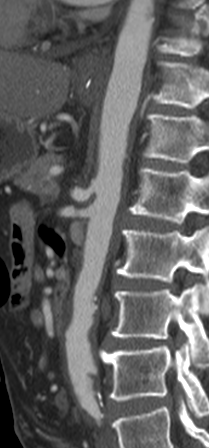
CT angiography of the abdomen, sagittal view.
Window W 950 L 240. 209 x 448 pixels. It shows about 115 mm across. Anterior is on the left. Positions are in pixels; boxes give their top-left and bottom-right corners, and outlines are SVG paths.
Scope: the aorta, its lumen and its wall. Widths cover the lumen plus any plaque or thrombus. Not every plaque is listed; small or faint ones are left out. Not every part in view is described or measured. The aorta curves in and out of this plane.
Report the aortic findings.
Aorta from the descending thoracic part to the abdominal part outline M133 0H159V9L128 124L119 199L98 282L91 338L103 405L86 410L68 390L62 339L84 262L90 217L82 212L96 198L89 188L99 171L104 101Z: single lumen, without aneurysm or stenosis, cut off-center by this plane. Non-calcified plaque or thrombus: outline M65 361L79 404H75V398L68 390Z; (x=71, y=308); outline M152 0H159L156 5L159 9L155 19L150 16Z. Wall calcification: (x=99, y=396).